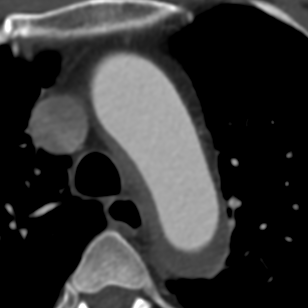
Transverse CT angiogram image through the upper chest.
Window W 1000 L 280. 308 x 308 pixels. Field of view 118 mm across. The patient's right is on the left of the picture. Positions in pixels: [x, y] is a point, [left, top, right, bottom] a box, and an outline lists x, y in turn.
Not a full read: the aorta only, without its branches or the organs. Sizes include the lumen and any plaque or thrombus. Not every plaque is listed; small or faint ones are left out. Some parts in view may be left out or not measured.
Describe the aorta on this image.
[{"segment": "aortic arch", "location": "outline [118, 53, 136, 55, 152, 62, 169, 79, 194, 125, 211, 181, 222, 197, 227, 215, 225, 252, 216, 270, 207, 277, 169, 275, 156, 262, 153, 245, 144, 229, 127, 175, 95, 123, 92, 101, 95, 71, 106, 58]", "finding": "not aneurysmal, dissected or narrowed", "size": "seen along its length, about 33 mm in width", "patent lumen": "[142, 111], near 430 HU", "non-calcified plaque or thrombus": "[188, 263], near 60 HU"}]